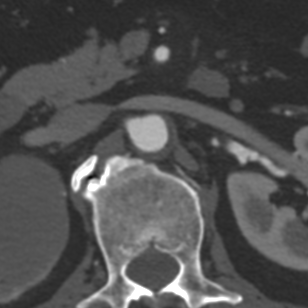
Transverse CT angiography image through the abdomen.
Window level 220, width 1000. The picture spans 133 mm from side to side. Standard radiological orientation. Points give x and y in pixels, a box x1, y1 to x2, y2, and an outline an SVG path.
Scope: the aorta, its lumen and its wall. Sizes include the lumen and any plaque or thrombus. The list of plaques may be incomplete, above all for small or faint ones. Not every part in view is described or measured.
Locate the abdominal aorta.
x1=133 y1=115 x2=167 y2=151.
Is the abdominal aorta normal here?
No aneurysm, dissection or stenosis.
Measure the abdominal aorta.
Diameter about 16 mm.
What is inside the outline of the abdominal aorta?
Contrast-filled lumen: near 420 HU.